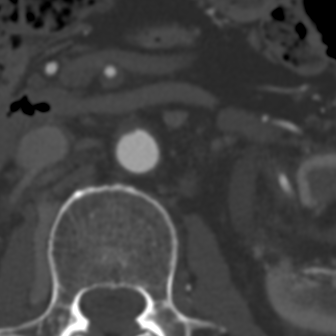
CT angiography of the abdomen, axial slice.
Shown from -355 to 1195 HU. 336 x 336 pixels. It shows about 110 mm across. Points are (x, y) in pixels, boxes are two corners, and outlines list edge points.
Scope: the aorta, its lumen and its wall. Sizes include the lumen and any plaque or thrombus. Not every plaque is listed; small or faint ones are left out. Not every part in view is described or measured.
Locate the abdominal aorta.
Outline (134, 128) (144, 128) (159, 149) (157, 164) (145, 172) (123, 168) (115, 156) (117, 141).
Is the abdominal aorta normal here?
Not aneurysmal, dissected or narrowed.
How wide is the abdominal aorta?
Measuring 15 by 14 mm.
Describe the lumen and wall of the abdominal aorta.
Lumen: near 610 HU.